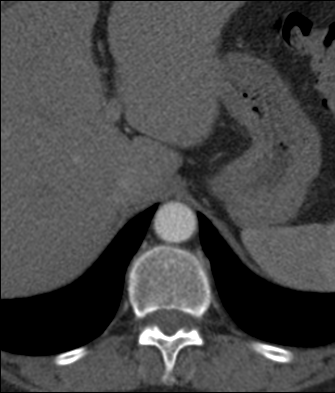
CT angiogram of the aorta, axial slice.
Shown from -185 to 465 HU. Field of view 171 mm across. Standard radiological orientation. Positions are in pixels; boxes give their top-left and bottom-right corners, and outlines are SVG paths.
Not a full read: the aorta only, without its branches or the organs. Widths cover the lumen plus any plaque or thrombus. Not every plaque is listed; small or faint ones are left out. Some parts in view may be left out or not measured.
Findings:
Aorta x1=156 y1=203 x2=194 y2=241: normal, about 20 mm across.
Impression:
Normal aorta here.